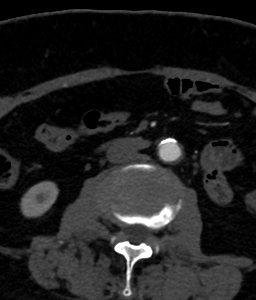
Axial CT angiography image of the abdomen.
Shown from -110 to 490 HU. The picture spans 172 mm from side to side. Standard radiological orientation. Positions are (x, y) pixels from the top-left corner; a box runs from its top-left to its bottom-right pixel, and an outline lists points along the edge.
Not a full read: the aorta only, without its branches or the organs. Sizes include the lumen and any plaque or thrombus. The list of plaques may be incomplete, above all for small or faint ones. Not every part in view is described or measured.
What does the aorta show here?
Abdominal aorta outline (165, 139) (175, 139) (178, 142) (179, 155) (172, 160) (166, 160) (160, 153) (160, 144): no aneurysm, dissection or stenosis, about 14 mm across. Patent lumen: about 290 HU. Wall calcification: (168, 140), on the anterior side.